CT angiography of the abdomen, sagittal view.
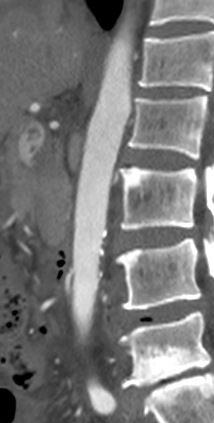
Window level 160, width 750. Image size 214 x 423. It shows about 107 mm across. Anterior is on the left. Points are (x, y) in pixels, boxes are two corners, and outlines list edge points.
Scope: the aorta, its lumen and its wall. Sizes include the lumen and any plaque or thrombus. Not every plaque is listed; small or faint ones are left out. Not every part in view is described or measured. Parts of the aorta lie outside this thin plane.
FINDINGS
Aorta from the diaphragm to the abdominal part outline (117, 40) (124, 40) (128, 48) (130, 111) (126, 129) (119, 139) (107, 192) (104, 224) (108, 232) (101, 244) (107, 255) (99, 259) (103, 285) (95, 291) (88, 327) (81, 329) (73, 303) (77, 194) (89, 125): no aneurysm, dissection or stenosis, only partly in this plane. Wall calcification: (104, 233).
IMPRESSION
No aneurysm, dissection or stenosis here. Atherosclerosis, with aortic wall calcification.